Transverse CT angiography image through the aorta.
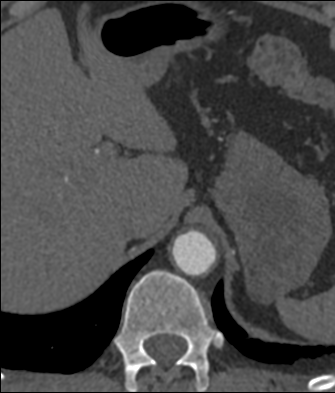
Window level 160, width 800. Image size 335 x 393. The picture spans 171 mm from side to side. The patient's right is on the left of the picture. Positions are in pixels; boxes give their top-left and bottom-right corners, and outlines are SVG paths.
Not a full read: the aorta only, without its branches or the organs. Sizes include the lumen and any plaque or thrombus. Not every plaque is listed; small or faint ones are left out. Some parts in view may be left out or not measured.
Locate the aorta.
Outline M180 225H196L206 229L214 236L218 245V253L205 271L189 274L173 264L172 233Z.
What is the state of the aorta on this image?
Non-enhancing thickening of the wall.
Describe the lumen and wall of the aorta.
Lumen: outline M190 231L202 233L210 241L215 252L214 261L205 271L198 274H189L182 270L173 254L177 237Z, taking 75% of the vessel's area. Wall thickening: outline M180 225H196L206 229L214 236L218 248L215 249L202 232L194 230L181 233L173 241L172 233Z, on the anterior side.
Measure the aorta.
About 25 mm across.